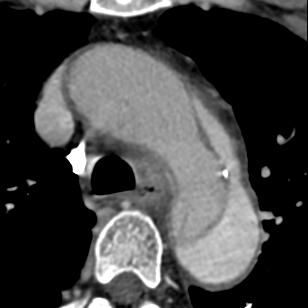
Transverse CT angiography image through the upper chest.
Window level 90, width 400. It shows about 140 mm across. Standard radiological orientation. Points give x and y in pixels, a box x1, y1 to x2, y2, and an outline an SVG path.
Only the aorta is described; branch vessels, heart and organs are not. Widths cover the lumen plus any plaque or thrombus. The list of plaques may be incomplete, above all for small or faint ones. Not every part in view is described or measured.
Aorta:
Aortic arch outline M106 47L130 48L162 64L229 138L239 183L258 228L254 255L233 279L201 282L180 263L172 234L177 196L168 178V162L143 143L94 127L70 95L72 72Z: partly dissected, cut lengthwise, about 38 mm wide. True lumen: (x=126, y=77), near 130 HU. False lumen: outline M194 99L229 138L238 161L239 183L257 220L254 255L245 270L227 282H201L180 263L175 252L178 240L195 243L209 233L216 219L221 218L219 211L225 209L228 190L234 187L197 116Z, near 180 HU.
IMPRESSION
Dissection in part of the aortic arch.